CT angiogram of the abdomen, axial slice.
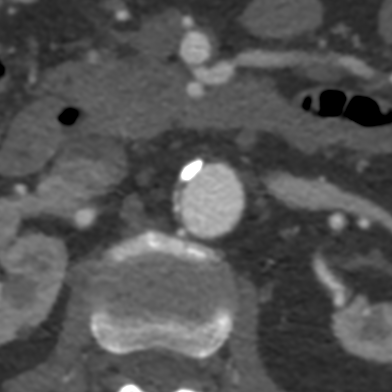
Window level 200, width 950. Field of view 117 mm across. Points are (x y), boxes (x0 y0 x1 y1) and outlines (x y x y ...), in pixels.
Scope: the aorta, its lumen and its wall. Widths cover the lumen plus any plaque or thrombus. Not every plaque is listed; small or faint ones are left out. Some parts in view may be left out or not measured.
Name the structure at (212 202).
Contrast-filled lumen of the abdominal aorta.
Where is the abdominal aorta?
(173 159 243 234).
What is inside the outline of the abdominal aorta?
Contrast-filled lumen: about 370 HU. Calcified plaque: (188 172), on the right anterior side.
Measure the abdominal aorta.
Diameter about 22 mm.
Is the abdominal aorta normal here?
Single lumen, without aneurysm or stenosis.